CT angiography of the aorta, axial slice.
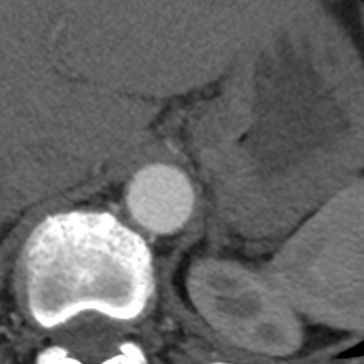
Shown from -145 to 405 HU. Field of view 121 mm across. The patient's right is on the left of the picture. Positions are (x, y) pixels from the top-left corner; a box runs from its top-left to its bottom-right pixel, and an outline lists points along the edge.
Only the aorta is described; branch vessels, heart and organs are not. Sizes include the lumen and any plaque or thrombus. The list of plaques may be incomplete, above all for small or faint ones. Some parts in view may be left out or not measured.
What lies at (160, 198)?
Lumen of the aorta.
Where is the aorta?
(128, 166)-(192, 231).
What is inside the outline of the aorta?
Lumen: about 240 HU.
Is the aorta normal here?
Not aneurysmal, dissected or narrowed.
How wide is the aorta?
Diameter about 22 mm.